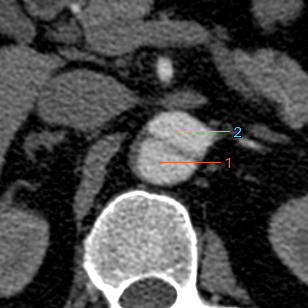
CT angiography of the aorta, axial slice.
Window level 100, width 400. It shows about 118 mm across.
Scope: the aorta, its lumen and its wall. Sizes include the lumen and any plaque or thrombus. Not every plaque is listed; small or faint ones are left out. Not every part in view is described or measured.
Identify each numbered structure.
1. False lumen of the aorta.
2. True lumen of the aorta.
Dissection of the aorta.